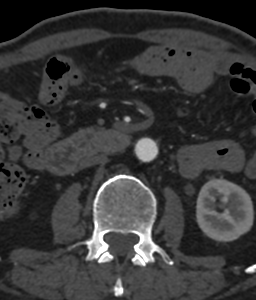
Transverse CT angiography image through the abdomen.
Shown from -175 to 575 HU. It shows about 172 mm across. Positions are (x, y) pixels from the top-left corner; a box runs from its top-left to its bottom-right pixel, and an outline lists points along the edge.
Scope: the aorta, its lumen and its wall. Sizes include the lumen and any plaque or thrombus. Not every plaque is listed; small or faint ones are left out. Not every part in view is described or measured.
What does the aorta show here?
Abdominal aorta: (135, 138)-(157, 161)
- finding: no aneurysm, dissection or stenosis
- size: diameter about 16 mm